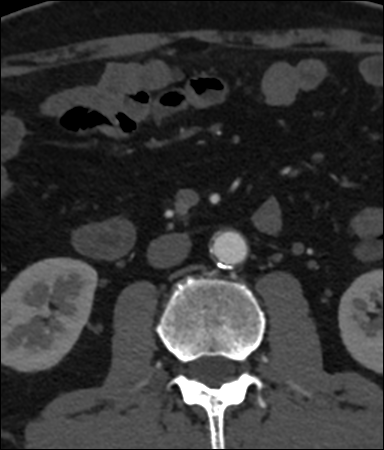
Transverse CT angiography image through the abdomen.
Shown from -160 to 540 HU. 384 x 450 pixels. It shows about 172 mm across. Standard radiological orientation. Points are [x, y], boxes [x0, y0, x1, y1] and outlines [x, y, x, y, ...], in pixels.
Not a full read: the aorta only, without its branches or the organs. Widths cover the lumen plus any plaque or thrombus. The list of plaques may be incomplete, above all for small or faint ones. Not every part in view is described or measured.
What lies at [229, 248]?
Lumen of the abdominal aorta.
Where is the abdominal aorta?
[209, 230, 248, 270].
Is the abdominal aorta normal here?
Single lumen, without aneurysm or stenosis.
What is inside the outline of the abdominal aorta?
Lumen: outline [225, 233, 237, 234, 245, 246, 243, 257, 229, 264, 222, 261, 214, 250, 216, 239], near 290 HU. Non-calcified wall material: [215, 258], on the right posterior side. Wall calcification: [220, 265], on the posterior side.
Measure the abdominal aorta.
18 x 18 mm.